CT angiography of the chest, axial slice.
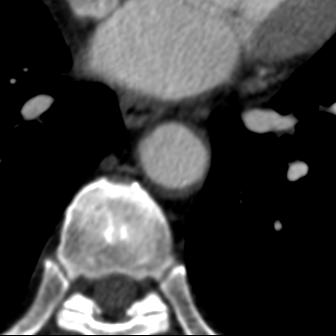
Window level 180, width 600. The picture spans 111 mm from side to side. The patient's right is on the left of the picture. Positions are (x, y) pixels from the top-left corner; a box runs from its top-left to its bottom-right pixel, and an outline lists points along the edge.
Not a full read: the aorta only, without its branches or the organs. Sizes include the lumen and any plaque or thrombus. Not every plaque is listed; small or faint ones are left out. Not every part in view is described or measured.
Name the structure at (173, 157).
Patent lumen of the descending aorta.
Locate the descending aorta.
Outline (158, 123) (190, 127) (206, 143) (206, 168) (198, 184) (183, 197) (163, 195) (152, 184) (142, 158) (142, 139).
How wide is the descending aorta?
Measuring 25 by 21 mm.
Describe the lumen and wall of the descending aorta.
Patent lumen: outline (168, 125) (184, 127) (204, 149) (202, 172) (181, 187) (165, 185) (152, 178) (142, 158) (146, 141) (160, 127), near 250 HU. Non-calcified plaque or thrombus: outline (154, 181) (173, 188) (181, 188) (192, 181) (197, 185) (183, 197) (167, 197) (153, 185), on the posterior side, about 40 HU.
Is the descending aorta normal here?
No aneurysm, dissection or stenosis.